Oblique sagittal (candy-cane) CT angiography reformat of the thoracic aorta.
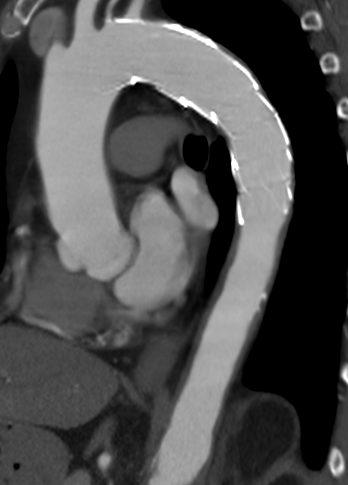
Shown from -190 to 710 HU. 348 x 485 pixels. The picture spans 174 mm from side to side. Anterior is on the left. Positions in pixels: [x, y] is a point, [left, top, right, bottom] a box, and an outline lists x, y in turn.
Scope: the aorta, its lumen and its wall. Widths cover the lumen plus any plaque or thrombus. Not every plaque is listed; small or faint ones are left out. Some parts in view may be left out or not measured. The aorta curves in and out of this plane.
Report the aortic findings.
Aorta from the ascending part to the descending thoracic part: [36, 17, 289, 439]
- finding: mildly dilated in the arch
- size: greatest width here about 36 mm
A stent is in place; its struts show as bright spots around the lumen.
Aorta from the diaphragm to the abdominal part: outline [169, 426, 174, 430, 188, 432, 189, 435, 211, 440, 208, 456, 199, 471, 199, 484, 149, 484, 150, 460, 160, 445, 158, 440, 164, 437]
- finding: dissected, though this cut is not the best view of it
- size: cut off-center by this plane
- false lumen: [195, 481], about 80 HU